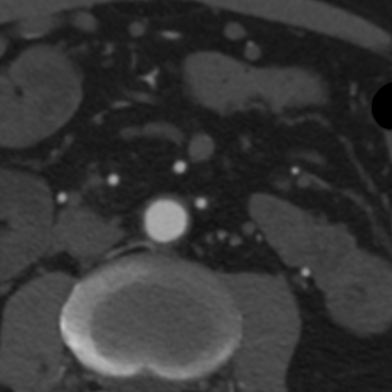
Transverse CT angiogram image through the abdomen.
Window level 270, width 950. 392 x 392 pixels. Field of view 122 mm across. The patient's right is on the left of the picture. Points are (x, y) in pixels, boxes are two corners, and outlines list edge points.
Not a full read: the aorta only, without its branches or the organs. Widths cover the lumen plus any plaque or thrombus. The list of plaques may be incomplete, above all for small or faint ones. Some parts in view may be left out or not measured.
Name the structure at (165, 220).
Lumen of the abdominal aorta.
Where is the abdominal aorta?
(144, 198)-(186, 243).
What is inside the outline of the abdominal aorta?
Lumen: near 410 HU.
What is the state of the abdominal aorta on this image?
No aneurysm, dissection or stenosis.
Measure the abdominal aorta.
14 x 13 mm.